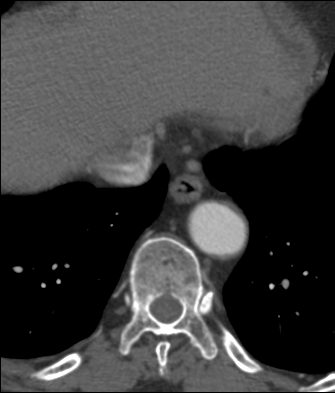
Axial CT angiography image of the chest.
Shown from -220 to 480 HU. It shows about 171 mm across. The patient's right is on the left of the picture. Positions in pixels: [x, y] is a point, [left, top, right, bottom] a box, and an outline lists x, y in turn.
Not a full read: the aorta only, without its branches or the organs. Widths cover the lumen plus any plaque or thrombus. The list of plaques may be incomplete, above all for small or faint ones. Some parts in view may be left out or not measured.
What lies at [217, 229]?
Contrast-filled lumen of the descending aorta.
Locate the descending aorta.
Outline [207, 202, 223, 204, 243, 220, 245, 237, 243, 245, 236, 252, 228, 254, 205, 252, 191, 236, 190, 216, 200, 204].
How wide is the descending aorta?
About 28 mm across.
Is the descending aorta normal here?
Single lumen, without aneurysm or stenosis.
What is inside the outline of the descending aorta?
Contrast-filled lumen: about 270 HU.